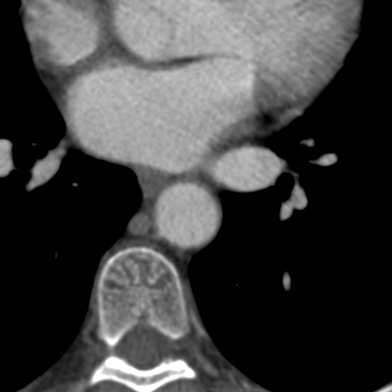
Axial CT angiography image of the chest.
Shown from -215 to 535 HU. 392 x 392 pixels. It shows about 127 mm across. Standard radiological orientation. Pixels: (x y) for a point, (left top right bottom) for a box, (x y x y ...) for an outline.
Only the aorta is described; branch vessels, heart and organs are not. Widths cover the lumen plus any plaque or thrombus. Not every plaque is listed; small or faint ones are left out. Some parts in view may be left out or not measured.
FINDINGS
Descending thoracic aorta (158 182 217 245): not aneurysmal, dissected or narrowed, 21 x 20 mm.
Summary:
No aneurysm, dissection or stenosis here.